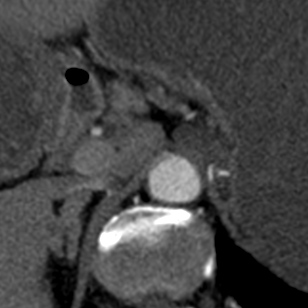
Transverse CT angiogram image through the aorta.
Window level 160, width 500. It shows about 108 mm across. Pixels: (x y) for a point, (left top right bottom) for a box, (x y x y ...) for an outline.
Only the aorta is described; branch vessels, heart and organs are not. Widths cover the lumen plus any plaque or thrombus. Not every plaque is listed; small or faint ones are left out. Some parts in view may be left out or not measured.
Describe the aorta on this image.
Aorta: outline (167 158 183 158 195 170 198 191 192 199 166 201 152 193 150 173)
- finding: not aneurysmal, dissected or narrowed
- size: about 16 mm across